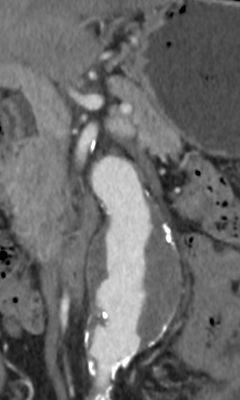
CT angiogram of the abdomen, coronal view.
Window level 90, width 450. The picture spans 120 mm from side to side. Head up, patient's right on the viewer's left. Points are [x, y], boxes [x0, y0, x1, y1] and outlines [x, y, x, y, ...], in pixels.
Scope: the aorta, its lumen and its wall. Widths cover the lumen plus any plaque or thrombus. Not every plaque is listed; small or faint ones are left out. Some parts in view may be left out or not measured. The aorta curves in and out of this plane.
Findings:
Abdominal aorta outline [105, 157, 118, 157, 119, 159, 104, 187, 103, 194, 99, 197, 93, 187, 89, 186, 93, 182, 86, 175, 89, 174, 89, 170, 94, 169, 93, 165, 97, 165]: no aneurysm, dissection or stenosis, cut off-center by this plane.
Abdominal aorta outline [119, 160, 147, 177, 143, 188, 167, 222, 180, 259, 175, 263, 182, 298, 155, 344, 143, 346, 113, 374, 91, 374, 84, 341, 93, 311, 88, 257, 112, 220, 100, 198]: aneurysmal, greatest width here about 44 mm. Lumen: [125, 246]. Non-calcified wall material: [98, 261]; [140, 178]; [161, 285]. Wall calcification: [87, 335]; [90, 364]; [105, 315]; [126, 360]; [168, 238].
Conclusion:
Aneurysm of the abdominal aorta. Calcified plaque and non-calcified plaque or thrombus.